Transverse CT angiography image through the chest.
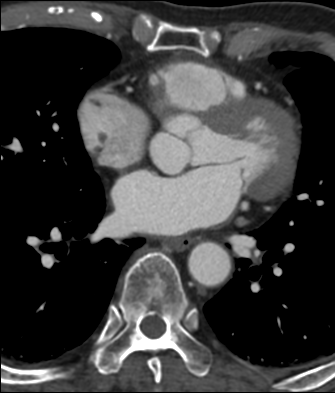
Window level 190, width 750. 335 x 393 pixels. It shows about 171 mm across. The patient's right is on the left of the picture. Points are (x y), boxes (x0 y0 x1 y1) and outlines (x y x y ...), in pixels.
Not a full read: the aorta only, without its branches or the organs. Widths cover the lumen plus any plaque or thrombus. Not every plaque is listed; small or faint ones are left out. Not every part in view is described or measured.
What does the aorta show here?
Descending thoracic aorta: outline (203 244 213 244 226 255 228 268 226 274 218 282 202 282 190 269 191 254)
- finding: single lumen, without aneurysm or stenosis
- size: diameter about 20 mm
- lumen: about 320 HU